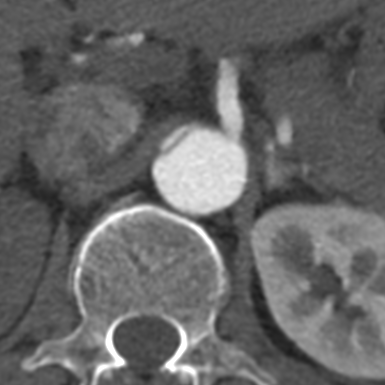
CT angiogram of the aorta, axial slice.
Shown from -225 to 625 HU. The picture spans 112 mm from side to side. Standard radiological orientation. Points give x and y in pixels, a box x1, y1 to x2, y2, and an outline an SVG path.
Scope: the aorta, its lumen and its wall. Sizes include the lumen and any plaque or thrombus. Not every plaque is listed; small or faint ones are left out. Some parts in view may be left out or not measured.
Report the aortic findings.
Aorta x1=152 y1=126 x2=245 y2=215: dissection, with two lumens, about 27 mm across. True lumen: outline M182 126H199L201 130L180 143L175 141L170 149L163 148L164 140Z, on the right anterior side; (x=230, y=135), on the left anterior side. False lumen: outline M194 133H208L219 142H233L241 152V175L245 177L241 193L229 205L208 215H192L174 208L152 175L154 161Z, near 500 HU.